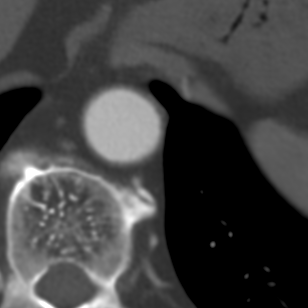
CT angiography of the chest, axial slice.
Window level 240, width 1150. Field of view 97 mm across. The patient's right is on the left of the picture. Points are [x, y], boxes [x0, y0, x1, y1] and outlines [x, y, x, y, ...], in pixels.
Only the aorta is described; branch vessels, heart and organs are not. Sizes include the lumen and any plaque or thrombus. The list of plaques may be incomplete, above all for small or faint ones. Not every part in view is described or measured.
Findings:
Descending aorta [84, 87, 160, 163]: not aneurysmal, dissected or narrowed, diameter about 24 mm.
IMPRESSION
No aneurysm, dissection or stenosis here.